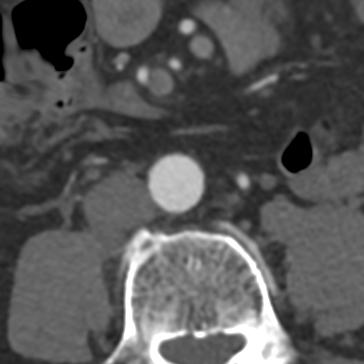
Axial CT angiography image of the abdomen.
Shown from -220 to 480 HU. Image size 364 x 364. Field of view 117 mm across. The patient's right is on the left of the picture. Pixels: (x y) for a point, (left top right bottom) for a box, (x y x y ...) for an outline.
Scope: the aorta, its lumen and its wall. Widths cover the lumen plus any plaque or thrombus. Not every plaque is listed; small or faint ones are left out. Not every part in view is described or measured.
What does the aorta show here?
[{"segment": "abdominal aorta", "location": "(149 156 203 211)", "finding": "not aneurysmal, dissected or narrowed", "size": "diameter about 18 mm"}]